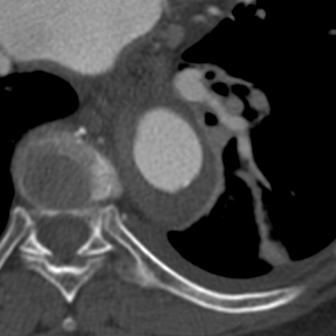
Axial CT angiography image of the chest.
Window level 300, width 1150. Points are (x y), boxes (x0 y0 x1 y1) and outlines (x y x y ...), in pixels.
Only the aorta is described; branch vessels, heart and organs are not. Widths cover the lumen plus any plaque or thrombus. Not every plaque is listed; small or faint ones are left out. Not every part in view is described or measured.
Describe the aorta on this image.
Descending thoracic aorta: (115 97 213 220)
- finding: non-enhancing wall thickening beside the lumen
- patent lumen: outline (152 110 165 110 186 122 200 147 200 167 192 179 175 190 152 184 135 162 133 147 138 138 138 126), 45% of the cross-section, near 440 HU
- wall thickening: (164 203), nearly circumferential